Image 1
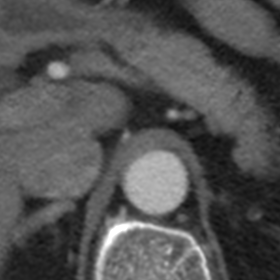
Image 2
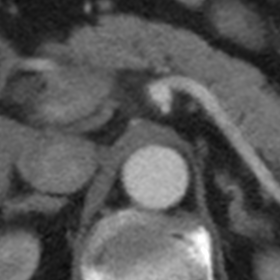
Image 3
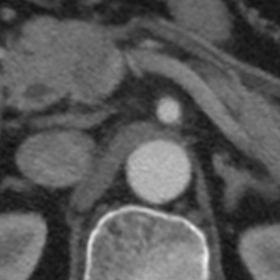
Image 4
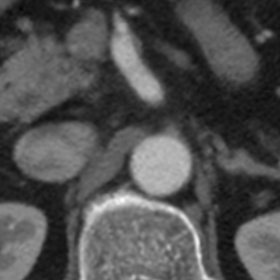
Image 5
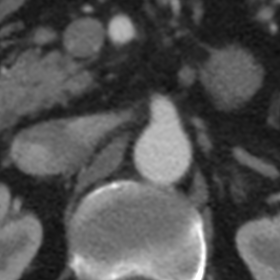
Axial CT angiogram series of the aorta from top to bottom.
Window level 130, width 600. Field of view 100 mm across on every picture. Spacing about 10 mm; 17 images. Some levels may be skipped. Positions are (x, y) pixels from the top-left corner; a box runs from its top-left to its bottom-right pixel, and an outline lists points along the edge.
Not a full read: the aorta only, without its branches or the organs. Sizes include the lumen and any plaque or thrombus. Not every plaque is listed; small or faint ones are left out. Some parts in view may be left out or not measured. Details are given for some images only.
Image 1. Aorta (127, 152)-(184, 211): single lumen, without aneurysm or stenosis, measuring 22 by 21 mm.
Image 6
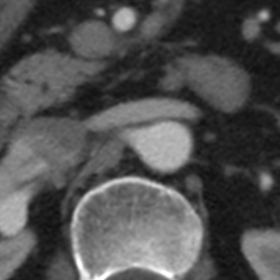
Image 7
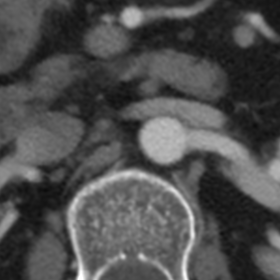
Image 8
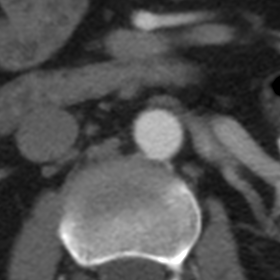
Image 6. Aorta (134, 122)-(188, 168): not aneurysmal, dissected or narrowed, 20 x 16 mm.
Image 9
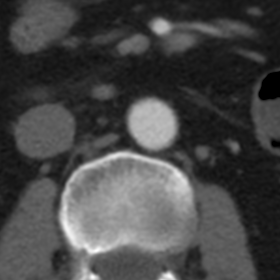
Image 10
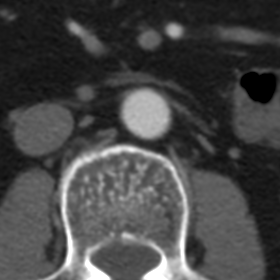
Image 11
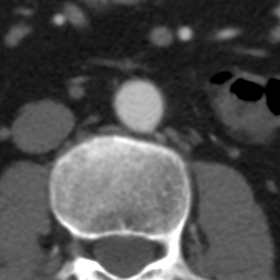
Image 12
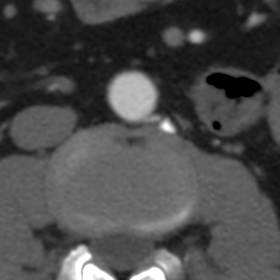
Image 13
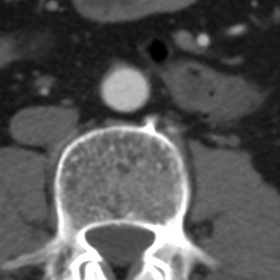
Image 13. Abdominal aorta (104, 70)-(147, 108): no aneurysm, dissection or stenosis, diameter about 15 mm.
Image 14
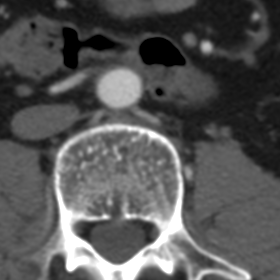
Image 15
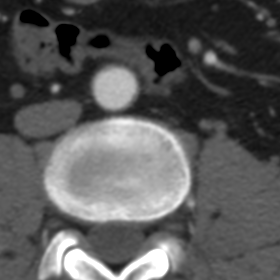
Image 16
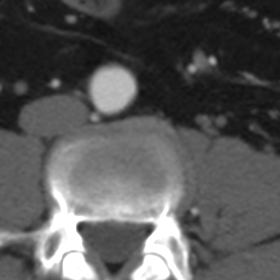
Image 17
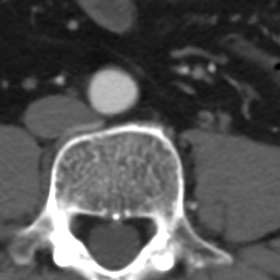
Image 15. Abdominal aorta (95, 70)-(135, 106): no aneurysm, dissection or stenosis, diameter about 14 mm.
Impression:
No aneurysm, dissection or stenosis on these images.